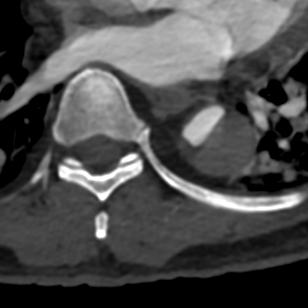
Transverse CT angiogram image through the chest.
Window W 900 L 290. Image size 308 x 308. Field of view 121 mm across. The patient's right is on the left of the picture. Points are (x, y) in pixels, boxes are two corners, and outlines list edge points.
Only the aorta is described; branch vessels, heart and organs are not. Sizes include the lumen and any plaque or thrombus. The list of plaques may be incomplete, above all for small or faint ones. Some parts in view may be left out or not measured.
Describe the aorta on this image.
Descending aorta: (183, 106)-(251, 170)
- finding: dissection, with two lumens
- size: 27 x 24 mm
- true lumen: (201, 123), on the right anterior side, about 510 HU
- false lumen: (227, 147), along the left posterior wall, near 120 HU